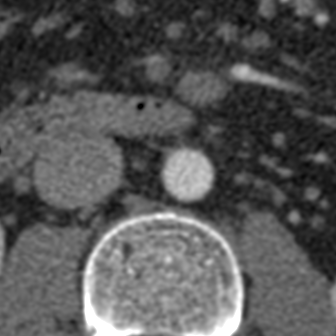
Axial CT angiogram image of the abdomen.
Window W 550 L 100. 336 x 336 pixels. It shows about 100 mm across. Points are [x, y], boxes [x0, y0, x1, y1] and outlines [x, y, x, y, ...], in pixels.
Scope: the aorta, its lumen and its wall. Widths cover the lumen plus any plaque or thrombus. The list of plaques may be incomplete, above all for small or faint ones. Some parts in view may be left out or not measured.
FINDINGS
Abdominal aorta outline [179, 150, 202, 155, 211, 169, 209, 186, 190, 199, 174, 194, 165, 180, 167, 162]: unremarkable, diameter about 14 mm. Patent lumen: about 220 HU.
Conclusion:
Normal aorta here.